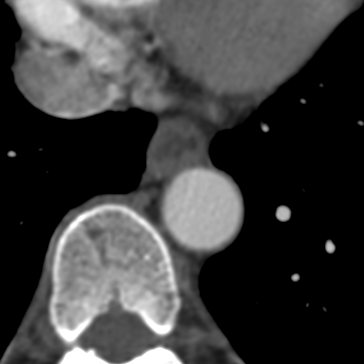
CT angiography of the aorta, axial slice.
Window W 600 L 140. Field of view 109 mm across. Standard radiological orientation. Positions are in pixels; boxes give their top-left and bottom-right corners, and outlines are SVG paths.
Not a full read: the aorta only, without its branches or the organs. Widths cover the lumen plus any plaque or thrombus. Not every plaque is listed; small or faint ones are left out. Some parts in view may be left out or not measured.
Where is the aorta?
x1=167 y1=171 x2=237 y2=246.
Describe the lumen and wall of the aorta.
Contrast-filled lumen: near 260 HU.
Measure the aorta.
Measuring 23 by 21 mm.
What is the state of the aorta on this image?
Normal.